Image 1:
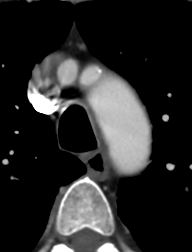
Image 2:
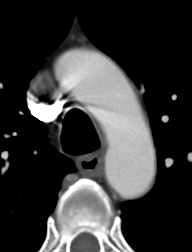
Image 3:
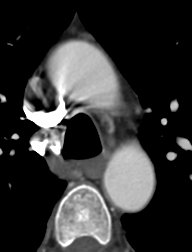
CT angiogram of the aorta, axial stack going downward.
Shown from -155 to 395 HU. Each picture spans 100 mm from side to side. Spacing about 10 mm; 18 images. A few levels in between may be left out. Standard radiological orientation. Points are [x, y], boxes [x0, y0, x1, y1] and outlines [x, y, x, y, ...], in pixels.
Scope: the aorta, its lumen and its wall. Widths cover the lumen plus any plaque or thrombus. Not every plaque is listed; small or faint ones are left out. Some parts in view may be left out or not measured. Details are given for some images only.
Image 3. Ascending aorta outline [71, 42, 87, 43, 97, 49, 105, 58, 115, 78, 114, 102, 111, 105, 98, 106, 88, 99, 70, 99, 57, 91, 53, 83, 52, 58, 63, 45]: not aneurysmal, dissected or narrowed, short axis about 29 mm (oblique cut). Descending aorta outline [125, 146, 137, 147, 145, 155, 153, 174, 153, 184, 149, 196, 140, 207, 135, 209, 116, 208, 106, 197, 105, 173, 108, 163, 115, 152]: not aneurysmal, dissected or narrowed, about 25 mm wide, cut at a slant.
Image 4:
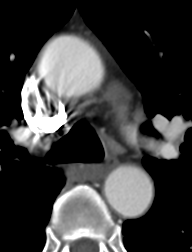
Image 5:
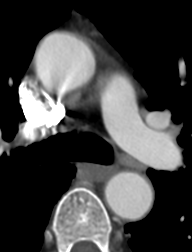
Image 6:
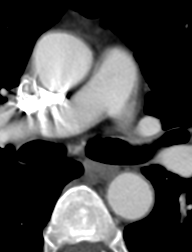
Image 6. Ascending aorta outline [49, 33, 71, 35, 82, 42, 91, 52, 91, 62, 87, 73, 72, 86, 51, 86, 35, 70, 35, 48, 40, 40]: no aneurysm, dissection or stenosis, 30 x 28 mm. Descending aorta outline [124, 173, 139, 176, 149, 186, 151, 192, 151, 202, 147, 210, 138, 217, 122, 216, 112, 208, 108, 201, 108, 189, 112, 181]: not aneurysmal, dissected or narrowed, about 23 mm across.
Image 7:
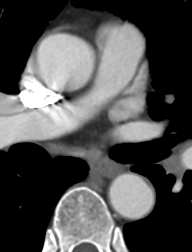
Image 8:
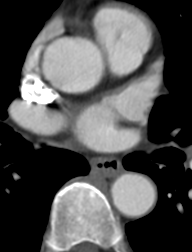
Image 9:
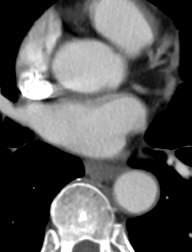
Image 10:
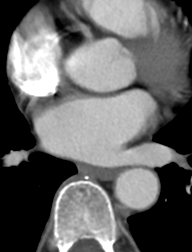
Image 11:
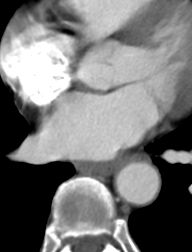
Image 9. Proximal ascending aorta outline [73, 42, 99, 42, 120, 57, 123, 64, 122, 78, 111, 91, 99, 95, 82, 95, 68, 88, 54, 72, 54, 57, 57, 52, 67, 43]: single lumen, without aneurysm or stenosis, about 28 mm wide, cut at a slant. Descending aorta outline [128, 173, 144, 174, 155, 185, 153, 201, 139, 211, 129, 211, 116, 200, 116, 182, 123, 174]: no aneurysm, dissection or stenosis, diameter about 21 mm.
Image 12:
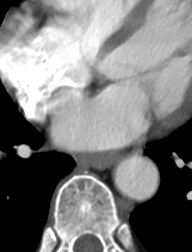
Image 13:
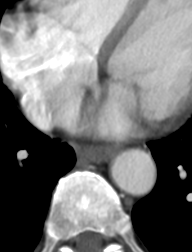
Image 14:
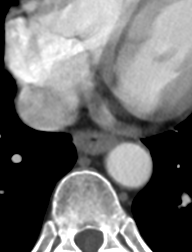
Image 13. Descending aorta outline [130, 150, 142, 151, 150, 158, 153, 165, 153, 182, 143, 193, 132, 193, 123, 189, 112, 174, 112, 167, 116, 159]: no aneurysm, dissection or stenosis, about 22 mm across.
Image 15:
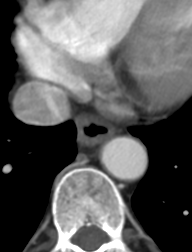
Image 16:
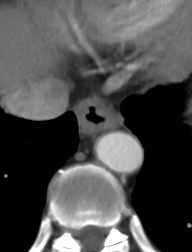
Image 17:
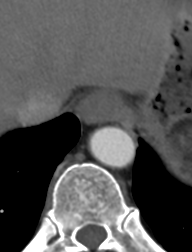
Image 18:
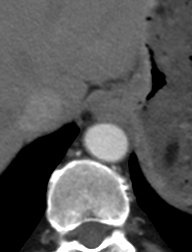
Image 17. Aorta outline [105, 128, 119, 129, 131, 139, 133, 153, 124, 164, 106, 163, 94, 154, 92, 138, 98, 131]: not aneurysmal, dissected or narrowed, measuring 23 by 19 mm.
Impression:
No aneurysm, dissection or stenosis on these images.